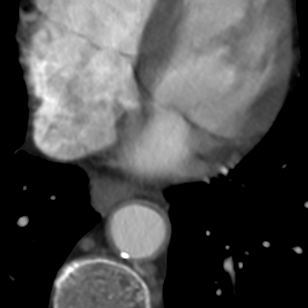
CT angiography of the chest, axial slice.
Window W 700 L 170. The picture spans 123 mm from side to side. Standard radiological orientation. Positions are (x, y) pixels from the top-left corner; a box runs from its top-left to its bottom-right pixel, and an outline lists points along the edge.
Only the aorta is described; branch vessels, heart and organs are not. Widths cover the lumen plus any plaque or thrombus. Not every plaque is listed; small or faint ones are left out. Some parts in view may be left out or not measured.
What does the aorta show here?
Descending aorta (111, 201)-(169, 259): single lumen, without aneurysm or stenosis, 24 x 23 mm. Patent lumen: outline (127, 206) (144, 206) (157, 213) (162, 220) (164, 237) (150, 254) (129, 257) (116, 244) (112, 221) (114, 215). Wall calcification: (124, 255), along the right posterior wall.